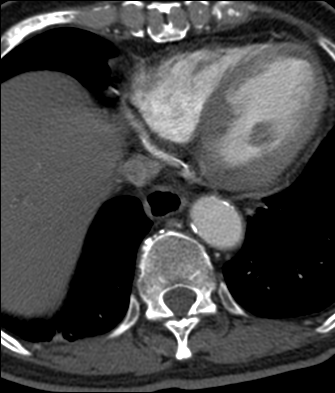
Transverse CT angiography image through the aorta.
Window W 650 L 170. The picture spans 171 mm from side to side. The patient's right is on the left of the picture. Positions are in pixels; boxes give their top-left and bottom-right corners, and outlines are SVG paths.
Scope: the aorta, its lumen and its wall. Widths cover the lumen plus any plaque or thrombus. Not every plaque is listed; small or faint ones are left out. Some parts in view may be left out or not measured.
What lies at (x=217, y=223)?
Contrast-filled lumen of the aorta.
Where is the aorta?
Outline M205 197L225 200L239 216L241 231L235 244L225 247L213 245L191 228L193 205Z.
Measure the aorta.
About 23 mm wide, cut at a slant.
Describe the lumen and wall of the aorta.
Contrast-filled lumen: near 260 HU. Calcified plaque: (x=194, y=228), along the right wall.
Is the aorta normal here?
Single lumen, without aneurysm or stenosis.